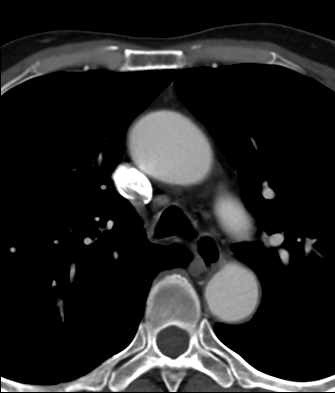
Axial CT angiography image of the chest.
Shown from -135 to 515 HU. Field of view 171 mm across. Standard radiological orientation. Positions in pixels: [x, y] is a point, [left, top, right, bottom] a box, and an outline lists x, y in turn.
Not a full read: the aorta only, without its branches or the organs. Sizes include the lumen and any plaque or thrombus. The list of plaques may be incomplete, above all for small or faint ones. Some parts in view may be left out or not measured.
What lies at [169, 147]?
Contrast-filled lumen of the ascending aorta.
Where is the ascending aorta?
Outline [161, 110, 174, 111, 188, 118, 203, 133, 210, 146, 211, 163, 206, 176, 198, 182, 193, 182, 181, 192, 168, 192, 161, 189, 152, 178, 147, 177, 135, 167, 130, 152, 131, 128, 144, 115].
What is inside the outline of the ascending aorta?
Contrast-filled lumen: near 290 HU. Non-calcified plaque or thrombus: outline [156, 181, 171, 185, 186, 185, 187, 187, 181, 192, 168, 192, 161, 189, 155, 183], on the posterior side, about 10 HU.
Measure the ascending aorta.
About 37 mm wide, cut at a slant.
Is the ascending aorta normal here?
Borderline in width, below aneurysm size; no dissection or stenosis.
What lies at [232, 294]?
Contrast-filled lumen of the descending aorta.
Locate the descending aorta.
Outline [227, 261, 240, 262, 254, 275, 257, 283, 257, 302, 253, 311, 244, 319, 237, 321, 220, 320, 210, 311, 204, 296, 204, 290, 212, 270].
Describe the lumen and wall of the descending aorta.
Contrast-filled lumen: near 280 HU.
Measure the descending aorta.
Diameter about 29 mm.
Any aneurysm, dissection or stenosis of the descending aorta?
No aneurysm, dissection or stenosis.